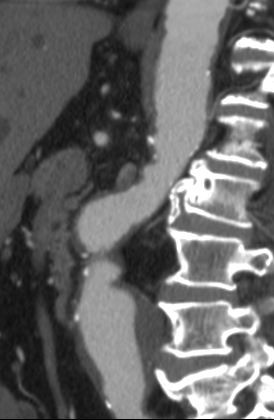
CT angiography of the abdomen, sagittal view.
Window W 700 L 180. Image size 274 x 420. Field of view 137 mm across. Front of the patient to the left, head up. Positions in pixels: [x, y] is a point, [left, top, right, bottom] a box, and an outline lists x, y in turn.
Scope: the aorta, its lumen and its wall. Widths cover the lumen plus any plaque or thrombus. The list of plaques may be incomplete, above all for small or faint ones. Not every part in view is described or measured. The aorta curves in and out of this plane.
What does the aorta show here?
Aorta from the descending thoracic part to the abdominal part outline [169, 0, 233, 3, 217, 39, 216, 57, 209, 63, 213, 89, 205, 99, 206, 124, 197, 149, 167, 188, 161, 205, 146, 215, 126, 192, 141, 184, 144, 169, 158, 161, 146, 130, 158, 117, 151, 95, 157, 89, 153, 76, 165, 23, 163, 5]: single lumen, without dissection or stenosis; this cut does not show the true width, greatest width here about 28 mm. Non-calcified wall material: [221, 24], near 50 HU.
Abdominal aorta [71, 192, 163, 403]: aneurysm, up to about 39 mm wide on this picture. Patent lumen: [104, 222]; [107, 324]. Non-calcified wall material: [90, 365]; [108, 256]; [146, 329].